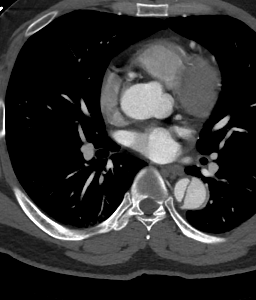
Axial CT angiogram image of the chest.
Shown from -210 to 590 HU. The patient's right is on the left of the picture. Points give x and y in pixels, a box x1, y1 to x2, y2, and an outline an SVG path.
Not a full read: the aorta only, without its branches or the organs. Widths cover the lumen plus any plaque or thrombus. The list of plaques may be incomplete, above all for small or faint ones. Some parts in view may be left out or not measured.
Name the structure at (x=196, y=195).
False lumen of the descending thoracic aorta.
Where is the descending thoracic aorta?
x1=174 y1=178 x2=205 y2=208.
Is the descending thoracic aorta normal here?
Dissection.
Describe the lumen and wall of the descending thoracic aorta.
True lumen: outline M184 178L189 180L188 184L186 185L188 188L185 189L181 200L178 201L174 195V188L176 183L180 179Z, on the right anterior side, near 390 HU. False lumen: (x=196, y=195), along the left wall, near 370 HU.